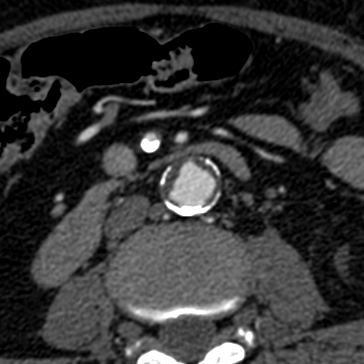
Axial CT angiography image of the abdomen.
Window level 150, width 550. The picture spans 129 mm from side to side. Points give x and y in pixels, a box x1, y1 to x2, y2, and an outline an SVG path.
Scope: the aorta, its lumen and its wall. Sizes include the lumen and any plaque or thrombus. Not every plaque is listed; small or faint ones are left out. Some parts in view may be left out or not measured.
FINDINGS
Abdominal aorta x1=161 y1=160 x2=218 y2=215: wall thickening from plaque or thrombus, without a tight stenosis, diameter about 21 mm. Patent lumen: (x=193, y=186), 50% of the cross-section, near 270 HU. Non-calcified plaque or thrombus: outline M178 162L182 164L179 175L165 197L166 179L172 166Z, on the right side, about 20 HU. Wall calcification: (x=162, y=181), along the right wall; (x=187, y=211), on the posterior side; (x=207, y=161), along the left anterior wall.
Summary:
Wall thickening (plaque or thrombus) of the abdominal aorta. Calcified plaque.